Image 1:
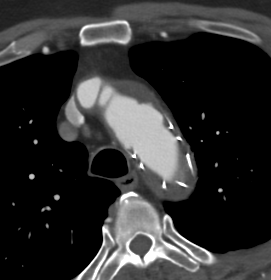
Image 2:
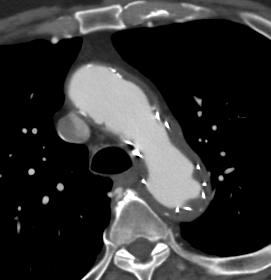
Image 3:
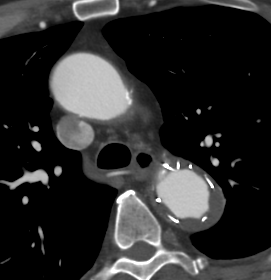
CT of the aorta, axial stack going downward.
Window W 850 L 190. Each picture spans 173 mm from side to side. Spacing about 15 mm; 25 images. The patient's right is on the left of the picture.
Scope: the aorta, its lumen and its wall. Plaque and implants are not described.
Images 1 to 3: ascending aorta, aortic arch and descending aorta.
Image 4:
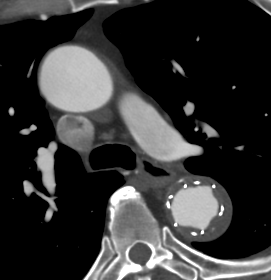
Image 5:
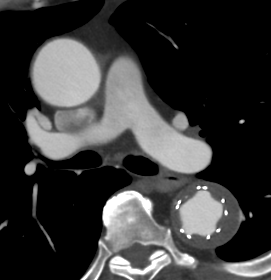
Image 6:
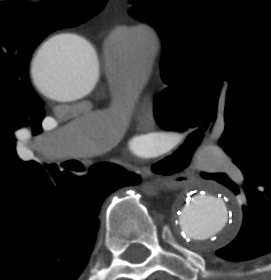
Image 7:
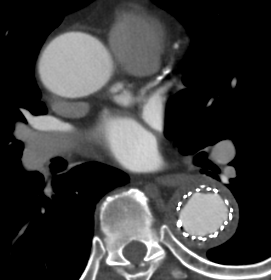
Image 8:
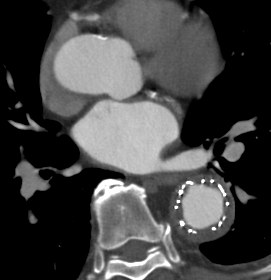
Images 4-8 pass through the ascending aorta and descending aorta.
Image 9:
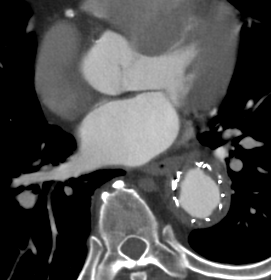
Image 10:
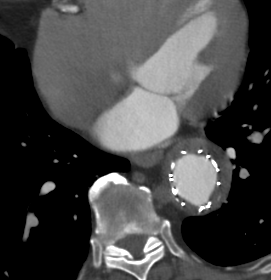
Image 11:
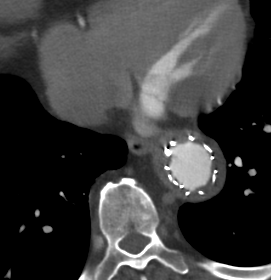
Images 9 to 11: proximal ascending aorta and descending aorta.
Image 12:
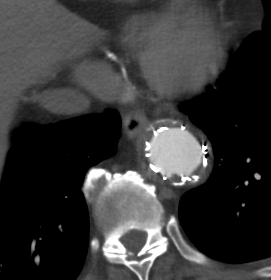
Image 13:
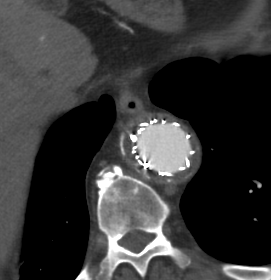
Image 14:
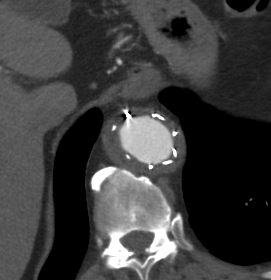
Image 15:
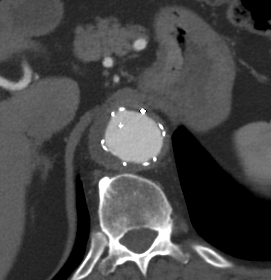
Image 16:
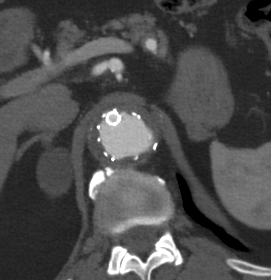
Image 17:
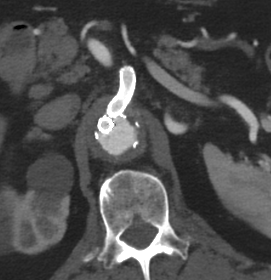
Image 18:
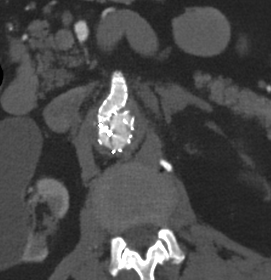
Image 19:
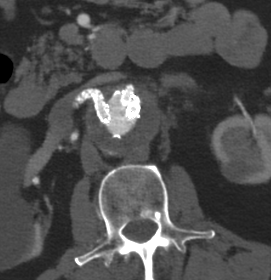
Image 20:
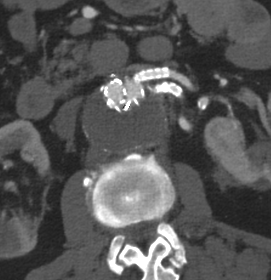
Images 18 to 20: abdominal aorta.
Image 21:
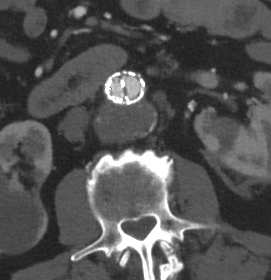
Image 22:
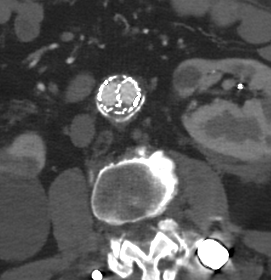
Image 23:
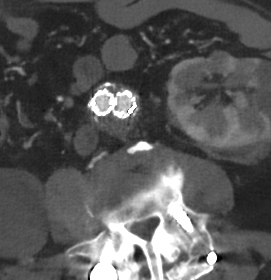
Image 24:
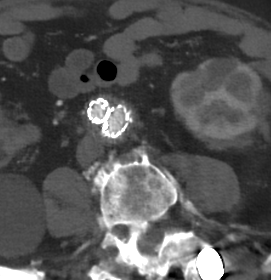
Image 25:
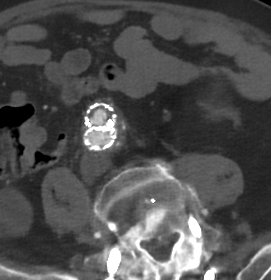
Images 21 to 25: abdominal aorta and aortic bifurcation.
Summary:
Contrast-enhanced, arterial phase. Taken as a whole, the scan shows an aortic aneurysm.